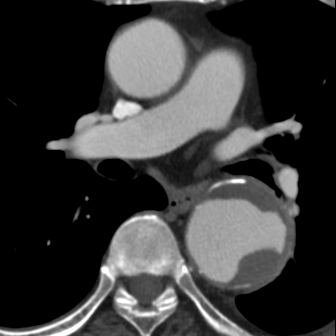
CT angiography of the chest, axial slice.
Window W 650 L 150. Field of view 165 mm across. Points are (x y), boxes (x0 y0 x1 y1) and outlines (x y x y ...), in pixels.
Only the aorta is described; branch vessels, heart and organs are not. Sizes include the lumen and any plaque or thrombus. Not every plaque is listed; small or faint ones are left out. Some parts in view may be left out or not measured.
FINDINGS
Ascending aorta (109 19 184 96): borderline calibre; not dissected or narrowed, diameter about 37 mm. Contrast-filled lumen: near 270 HU.
Descending aorta (186 179 290 289): aneurysm, diameter about 53 mm. Contrast-filled lumen: outline (231 199 247 201 261 213 275 213 285 226 285 236 281 251 275 247 261 247 249 251 238 259 237 269 233 276 229 280 220 281 211 279 199 269 196 259 190 252 186 236 190 220 200 205 209 201 230 201), about 240 HU. Non-calcified plaque or thrombus: outline (238 184 258 188 282 208 290 226 290 248 282 267 265 283 258 287 250 281 235 283 227 289 212 281 229 281 239 260 249 252 261 248 281 252 286 236 286 226 275 212 261 212 247 200 200 203 218 188), along the left wall, near 40 HU. Wall calcification: (240 181), along the anterior wall.
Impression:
Borderline calibre of the ascending aorta. Aneurysm of the descending aorta. Calcified plaque and non-calcified plaque or thrombus.